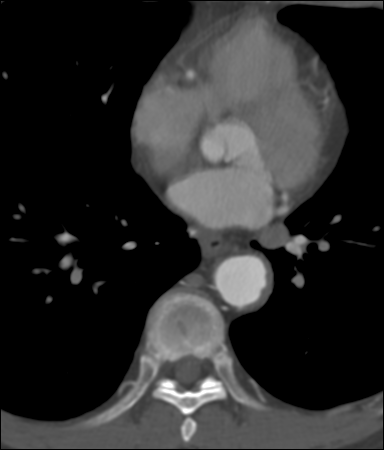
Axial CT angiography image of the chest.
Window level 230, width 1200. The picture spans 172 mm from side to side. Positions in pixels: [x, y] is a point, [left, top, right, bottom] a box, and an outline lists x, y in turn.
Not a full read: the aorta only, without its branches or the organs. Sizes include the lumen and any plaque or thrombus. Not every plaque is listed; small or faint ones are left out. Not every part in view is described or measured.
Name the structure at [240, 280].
Contrast-filled lumen of the descending aorta.
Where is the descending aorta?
[218, 258, 263, 303].
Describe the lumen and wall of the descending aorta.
Contrast-filled lumen: about 470 HU.
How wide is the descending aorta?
About 21 mm across.
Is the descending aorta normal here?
Single lumen, without aneurysm or stenosis.